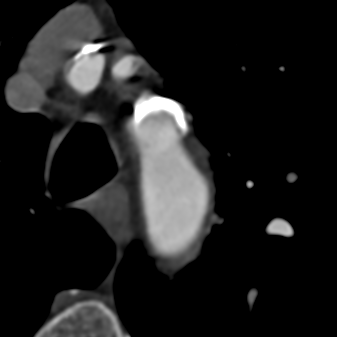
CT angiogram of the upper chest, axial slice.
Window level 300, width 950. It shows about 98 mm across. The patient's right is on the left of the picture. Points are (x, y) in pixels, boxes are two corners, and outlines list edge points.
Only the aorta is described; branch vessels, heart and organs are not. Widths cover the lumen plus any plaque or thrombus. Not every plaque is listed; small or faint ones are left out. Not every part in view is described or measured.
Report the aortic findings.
Aortic arch: (128, 95)-(210, 257)
- finding: single lumen, without aneurysm or stenosis
- size: cut lengthwise, about 20 mm wide
- lumen: near 480 HU
- wall calcification: (164, 102)